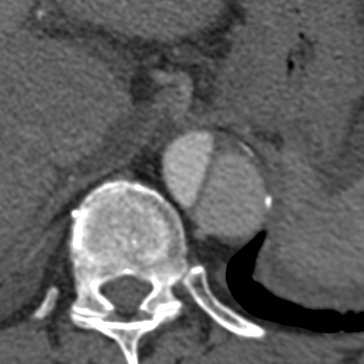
Axial CT angiogram image of the chest.
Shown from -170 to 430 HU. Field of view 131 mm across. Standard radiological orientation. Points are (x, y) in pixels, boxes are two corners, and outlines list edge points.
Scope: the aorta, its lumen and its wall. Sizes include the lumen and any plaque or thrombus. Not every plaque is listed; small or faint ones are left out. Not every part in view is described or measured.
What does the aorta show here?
Descending thoracic aorta (164, 131)-(271, 240): dissection, about 31 mm wide, cut at a slant. True lumen: outline (187, 131) (207, 131) (213, 137) (209, 154) (212, 161) (206, 168) (203, 188) (196, 193) (197, 198) (191, 206) (183, 206) (177, 201) (164, 178) (164, 152), on the right anterior side, near 220 HU. False lumen: (237, 183), on the left side, about 130 HU. Non-calcified wall material: outline (221, 142) (235, 142) (242, 152) (227, 151) (213, 159) (213, 148), on the anterior side, near 50 HU.